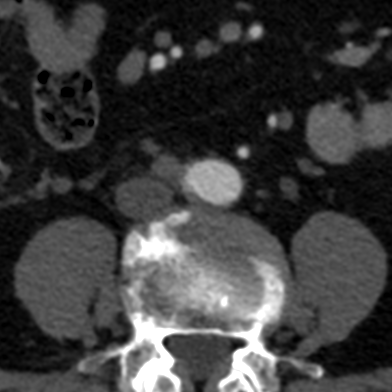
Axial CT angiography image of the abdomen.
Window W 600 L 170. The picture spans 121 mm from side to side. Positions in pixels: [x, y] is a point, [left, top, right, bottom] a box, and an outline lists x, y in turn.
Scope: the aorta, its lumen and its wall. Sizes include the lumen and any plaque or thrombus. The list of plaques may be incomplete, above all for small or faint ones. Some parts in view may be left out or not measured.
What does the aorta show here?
Abdominal aorta: [185, 159, 240, 204]
- finding: not aneurysmal, dissected or narrowed
- size: about 13 mm wide, cut at a slant